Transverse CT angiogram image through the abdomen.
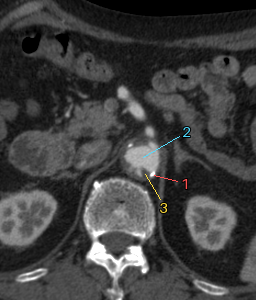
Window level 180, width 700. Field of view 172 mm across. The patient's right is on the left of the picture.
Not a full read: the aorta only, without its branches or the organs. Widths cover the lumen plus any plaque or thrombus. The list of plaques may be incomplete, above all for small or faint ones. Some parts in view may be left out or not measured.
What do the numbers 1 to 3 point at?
1. Calcified plaque in the abdominal aorta.
2. Patent lumen of the abdominal aorta.
3. Non-calcified plaque or thrombus in the abdominal aorta.
Mild dilatation of the abdominal aorta. Atherosclerosis, with calcified and non-calcified wall material.